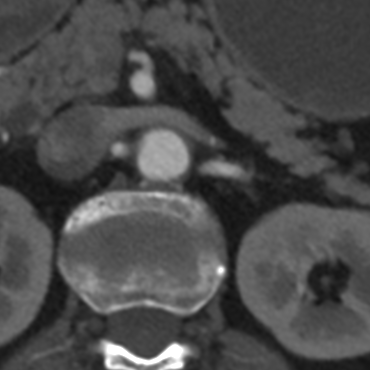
Axial CT angiography image of the abdomen.
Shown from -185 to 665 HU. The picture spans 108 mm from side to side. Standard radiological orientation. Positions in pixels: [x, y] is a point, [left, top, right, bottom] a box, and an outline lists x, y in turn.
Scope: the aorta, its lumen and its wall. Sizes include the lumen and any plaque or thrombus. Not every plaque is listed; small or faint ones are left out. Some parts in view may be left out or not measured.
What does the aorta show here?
Abdominal aorta: outline [152, 132, 169, 132, 182, 142, 186, 164, 179, 173, 155, 177, 141, 169, 139, 156, 144, 140]
- finding: not aneurysmal, dissected or narrowed
- size: measuring 14 by 13 mm